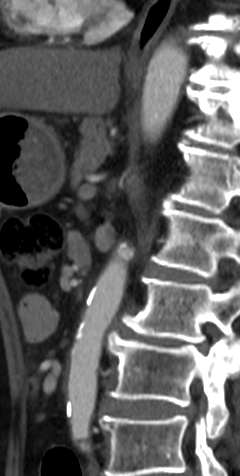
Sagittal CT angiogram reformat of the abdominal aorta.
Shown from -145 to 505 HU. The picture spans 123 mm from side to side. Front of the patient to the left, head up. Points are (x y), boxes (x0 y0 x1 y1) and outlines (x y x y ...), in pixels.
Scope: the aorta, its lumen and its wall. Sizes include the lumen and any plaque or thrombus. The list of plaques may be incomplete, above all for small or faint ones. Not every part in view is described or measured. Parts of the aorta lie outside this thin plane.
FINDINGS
Aorta outline (169 40 179 40 185 45 186 65 182 80 178 84 176 99 164 118 164 122 154 132 150 132 145 129 144 124 144 89 148 69 157 50 164 47): not aneurysmal, dissected or narrowed, greatest width here about 18 mm. Non-calcified wall material: (177 44).
Abdominal aorta outline (121 245 131 250 131 256 122 262 121 295 102 331 87 434 76 435 73 421 65 417 65 409 71 402 69 378 73 348 89 307 88 298 111 262 116 261 115 255): no aneurysm, dissection or stenosis, up to about 14 mm wide on this picture. Calcified plaque: (69 409); (82 325); (89 300).
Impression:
No aneurysm, dissection or stenosis here. Atherosclerosis, with calcified and non-calcified wall material.